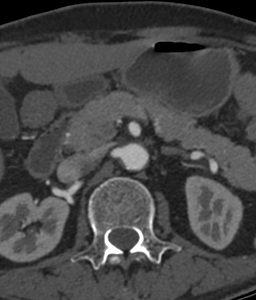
Transverse CT angiography image through the abdomen.
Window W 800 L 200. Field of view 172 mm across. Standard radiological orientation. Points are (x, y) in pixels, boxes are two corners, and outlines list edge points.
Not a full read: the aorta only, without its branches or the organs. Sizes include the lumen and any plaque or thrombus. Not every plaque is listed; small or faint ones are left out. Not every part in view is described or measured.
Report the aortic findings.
Abdominal aorta outline (129, 144) (137, 144) (147, 153) (147, 160) (141, 170) (127, 169) (118, 155) (118, 150): single lumen, without aneurysm or stenosis, 20 x 17 mm. Contrast-filled lumen: near 340 HU.